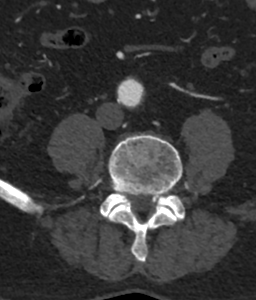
Axial CT angiography image of the abdomen.
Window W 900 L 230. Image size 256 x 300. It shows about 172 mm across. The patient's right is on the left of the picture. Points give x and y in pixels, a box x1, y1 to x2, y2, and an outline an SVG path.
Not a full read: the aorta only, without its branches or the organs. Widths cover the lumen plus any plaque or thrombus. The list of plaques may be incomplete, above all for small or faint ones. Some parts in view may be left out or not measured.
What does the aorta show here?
Abdominal aorta: x1=118 y1=79 x2=143 y2=105
- finding: single lumen, without aneurysm or stenosis
- size: 19 x 17 mm
- lumen: about 420 HU